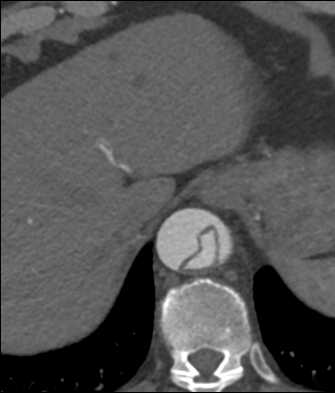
Transverse CT angiography image through the aorta.
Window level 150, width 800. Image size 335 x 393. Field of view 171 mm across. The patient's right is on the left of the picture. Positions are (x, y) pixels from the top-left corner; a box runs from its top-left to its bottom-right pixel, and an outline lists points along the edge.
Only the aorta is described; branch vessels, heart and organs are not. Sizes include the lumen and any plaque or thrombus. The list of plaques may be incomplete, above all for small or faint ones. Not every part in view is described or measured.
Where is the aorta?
(157, 210)-(230, 268).
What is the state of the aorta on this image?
Dissected, with a true and a false lumen.
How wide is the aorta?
38 x 30 mm.
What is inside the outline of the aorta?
True lumen: outline (211, 231) (215, 246) (213, 260) (208, 265) (199, 268) (187, 268) (187, 264) (202, 252) (201, 237), on the left posterior side, about 310 HU. False lumen: (176, 240), along the right wall, near 280 HU.